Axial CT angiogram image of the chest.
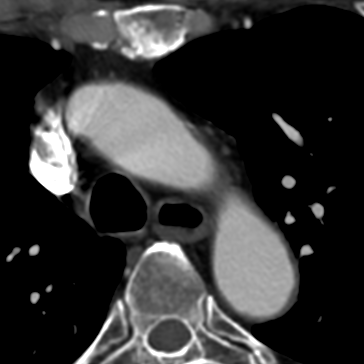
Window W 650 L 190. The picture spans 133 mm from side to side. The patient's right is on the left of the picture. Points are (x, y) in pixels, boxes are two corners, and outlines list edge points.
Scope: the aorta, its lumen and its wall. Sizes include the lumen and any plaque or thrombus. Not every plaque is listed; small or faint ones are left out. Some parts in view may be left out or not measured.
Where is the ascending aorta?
(77, 86)-(208, 184).
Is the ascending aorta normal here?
Single lumen, without aneurysm or stenosis.
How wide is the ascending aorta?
Cut lengthwise, about 27 mm wide.
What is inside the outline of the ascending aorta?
Patent lumen: near 300 HU.
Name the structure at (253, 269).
Patent lumen of the descending thoracic aorta.
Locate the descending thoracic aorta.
(215, 206)-(293, 315).
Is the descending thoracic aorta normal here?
No aneurysm, dissection or stenosis.
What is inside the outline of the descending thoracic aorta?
Patent lumen: near 290 HU.
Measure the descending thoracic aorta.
About 26 mm wide, cut at a slant.